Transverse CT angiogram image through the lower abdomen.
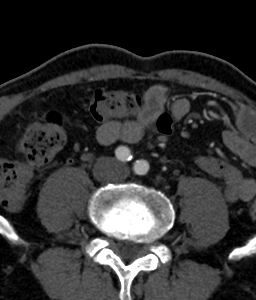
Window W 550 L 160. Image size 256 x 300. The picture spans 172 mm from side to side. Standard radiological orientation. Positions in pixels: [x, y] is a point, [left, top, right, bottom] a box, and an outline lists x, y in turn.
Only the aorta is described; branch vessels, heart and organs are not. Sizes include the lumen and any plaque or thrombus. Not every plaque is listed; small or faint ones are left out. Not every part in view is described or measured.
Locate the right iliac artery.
[116, 146, 133, 162].
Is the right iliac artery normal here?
Single lumen, without aneurysm or stenosis.
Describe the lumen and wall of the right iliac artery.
Contrast-filled lumen: outline [119, 147, 125, 147, 129, 151, 129, 155, 125, 160, 121, 160, 116, 155, 116, 150], about 230 HU. Wall calcification: [130, 157], along the left posterior wall.
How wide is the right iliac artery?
About 11 mm wide, cut at a slant.
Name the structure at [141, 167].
Contrast-filled lumen of the left iliac artery.
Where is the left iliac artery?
[134, 161, 147, 173].
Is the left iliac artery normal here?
Single lumen, without aneurysm or stenosis.
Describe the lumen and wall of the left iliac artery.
Contrast-filled lumen: near 230 HU.
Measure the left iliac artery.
About 9 mm wide, cut at a slant.